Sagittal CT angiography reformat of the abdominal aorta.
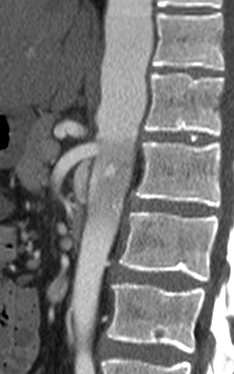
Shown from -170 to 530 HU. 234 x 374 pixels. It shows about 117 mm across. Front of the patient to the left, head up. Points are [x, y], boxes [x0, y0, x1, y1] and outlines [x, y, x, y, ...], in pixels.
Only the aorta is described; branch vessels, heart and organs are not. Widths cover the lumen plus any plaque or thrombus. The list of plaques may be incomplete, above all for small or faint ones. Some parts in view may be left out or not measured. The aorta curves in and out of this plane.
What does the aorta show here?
Aorta from the descending thoracic part to the abdominal part outline [109, 0, 151, 0, 152, 49, 144, 73, 145, 104, 130, 177, 98, 278, 93, 319, 88, 331, 80, 332, 74, 314, 75, 283, 96, 160, 87, 156, 90, 143, 96, 140, 102, 102]: dissection, with two lumens, up to about 24 mm wide on this picture. True lumen: [87, 290], near 350 HU. False lumen: [128, 38], about 300 HU.